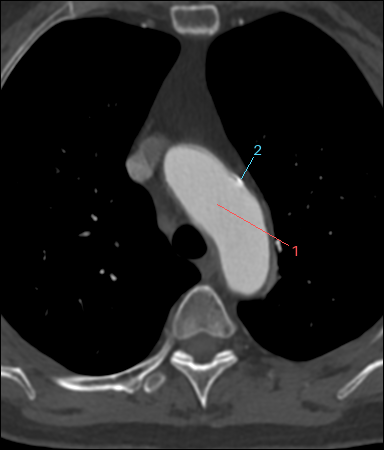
Transverse CT angiogram image through the upper chest.
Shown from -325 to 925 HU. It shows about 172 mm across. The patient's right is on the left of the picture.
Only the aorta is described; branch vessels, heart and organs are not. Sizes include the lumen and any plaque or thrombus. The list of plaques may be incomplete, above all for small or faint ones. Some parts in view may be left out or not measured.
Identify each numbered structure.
1. Lumen of the aortic arch.
2. Calcified plaque in the aortic arch.
No aneurysm, dissection or stenosis here. Atherosclerosis, with aortic wall calcification.